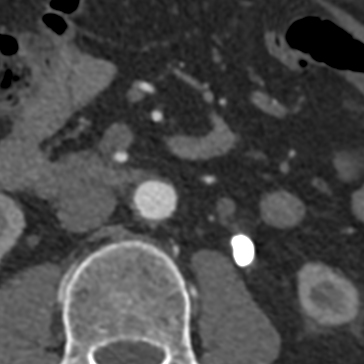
Axial CT angiogram image of the abdomen.
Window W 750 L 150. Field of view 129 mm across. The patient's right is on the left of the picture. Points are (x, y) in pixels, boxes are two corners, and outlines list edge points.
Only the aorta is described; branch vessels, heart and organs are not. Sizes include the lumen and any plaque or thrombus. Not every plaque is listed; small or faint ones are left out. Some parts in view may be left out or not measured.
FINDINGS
Abdominal aorta (135, 181)-(174, 218): no aneurysm, dissection or stenosis, about 14 mm across.
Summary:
No aneurysm, dissection or stenosis here.